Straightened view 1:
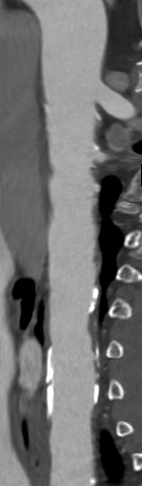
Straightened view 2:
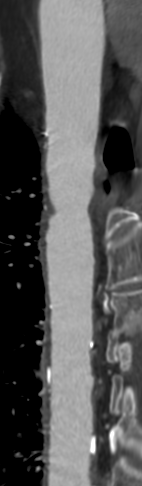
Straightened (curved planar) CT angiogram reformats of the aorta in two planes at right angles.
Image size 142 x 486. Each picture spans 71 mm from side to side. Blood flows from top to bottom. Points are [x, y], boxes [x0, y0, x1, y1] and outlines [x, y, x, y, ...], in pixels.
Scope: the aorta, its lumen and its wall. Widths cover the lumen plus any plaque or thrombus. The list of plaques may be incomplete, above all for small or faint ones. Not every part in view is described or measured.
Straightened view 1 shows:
Aorta from the ascending part to the descending thoracic part outline [23, 0, 101, 0, 105, 11, 100, 80, 117, 94, 108, 108, 95, 108, 99, 118, 92, 134, 102, 151, 91, 167, 99, 189, 91, 209, 98, 261, 91, 329, 98, 404, 89, 418, 90, 475, 98, 485, 50, 485, 48, 476, 53, 169, 44, 137, 41, 25]: no aneurysm, dissection or stenosis, up to about 32 mm wide on this picture. Non-calcified wall material: [91, 321]. Wall calcification: [50, 372]; [92, 481]; [95, 293]; [96, 148]; [96, 390].
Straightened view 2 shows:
Aorta from the ascending part to the descending thoracic part [39, 0, 104, 485]: no aneurysm, dissection or stenosis, up to about 32 mm wide on this picture. Non-calcified wall material: [48, 353]. Wall calcification: [49, 374]; [91, 344]; [92, 448].
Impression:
No aneurysm, dissection or stenosis here. Calcified plaque and non-calcified plaque or thrombus.